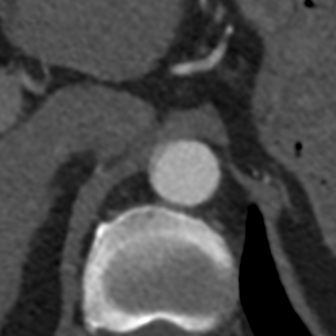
Transverse CT angiogram image through the aorta.
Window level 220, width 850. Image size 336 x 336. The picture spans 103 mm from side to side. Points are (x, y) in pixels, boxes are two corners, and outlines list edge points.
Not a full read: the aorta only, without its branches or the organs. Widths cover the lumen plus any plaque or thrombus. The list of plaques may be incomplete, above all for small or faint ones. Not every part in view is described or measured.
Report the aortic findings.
Aorta outline (172, 141) (203, 144) (216, 161) (216, 184) (200, 202) (170, 202) (152, 182) (154, 157): no aneurysm, dissection or stenosis, about 20 mm across.